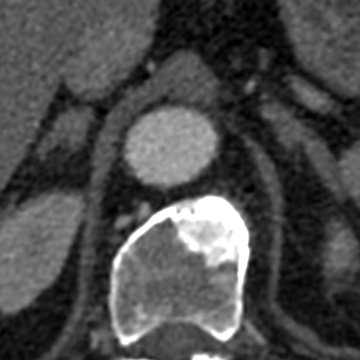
CT angiogram of the abdomen, axial slice.
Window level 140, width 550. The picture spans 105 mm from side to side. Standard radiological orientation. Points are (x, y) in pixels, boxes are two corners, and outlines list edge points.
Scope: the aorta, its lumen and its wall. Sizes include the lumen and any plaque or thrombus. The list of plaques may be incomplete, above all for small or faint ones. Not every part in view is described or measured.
Findings:
Abdominal aorta outline (162, 110) (189, 112) (201, 117) (213, 131) (209, 159) (185, 180) (145, 180) (127, 157) (131, 132) (148, 115): not aneurysmal, dissected or narrowed, short axis about 21 mm (oblique cut).
Summary:
No aneurysm, dissection or stenosis here.